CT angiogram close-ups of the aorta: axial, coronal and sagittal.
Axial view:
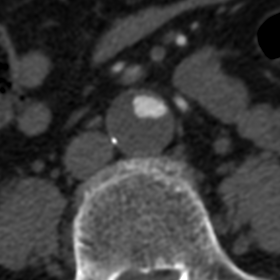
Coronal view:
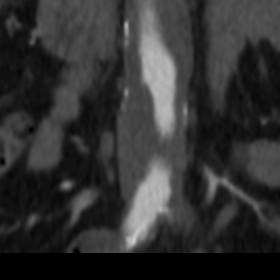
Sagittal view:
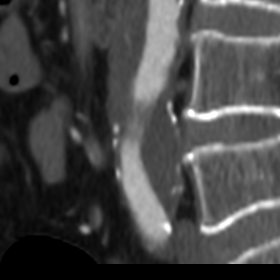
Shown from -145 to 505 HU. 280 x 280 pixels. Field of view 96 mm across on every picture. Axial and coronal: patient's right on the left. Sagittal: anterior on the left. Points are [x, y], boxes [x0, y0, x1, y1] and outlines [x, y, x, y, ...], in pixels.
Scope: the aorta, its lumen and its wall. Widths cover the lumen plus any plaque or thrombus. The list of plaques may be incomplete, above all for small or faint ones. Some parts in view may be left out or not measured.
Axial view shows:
Abdominal aorta [107, 89, 172, 153]: stenosis, 23 x 22 mm. Patent lumen: outline [139, 95, 155, 99, 165, 113, 156, 118, 139, 116, 133, 104], on the left anterior side, taking 15% of the vessel's area. Non-calcified plaque or thrombus: [138, 134], about 40 HU. Calcified plaque: [114, 140], along the right posterior wall.
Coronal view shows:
Abdominal aorta [117, 0, 192, 207]: luminal narrowing, greatest width here about 22 mm. Patent lumen: [154, 191]; [158, 70]. Non-calcified plaque or thrombus: [139, 140].
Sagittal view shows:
Abdominal aorta [107, 0, 186, 218]: narrowed lumen (stenosis), greatest width here about 22 mm. Patent lumen: [140, 192]; [158, 47]. Non-calcified plaque or thrombus: [155, 137].
Impression:
Stenosis of the abdominal aorta. Calcified plaque.